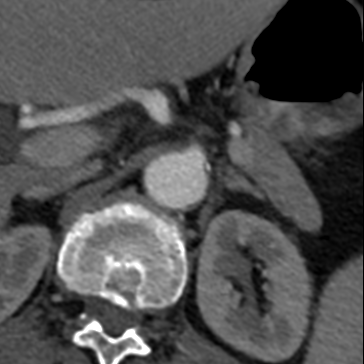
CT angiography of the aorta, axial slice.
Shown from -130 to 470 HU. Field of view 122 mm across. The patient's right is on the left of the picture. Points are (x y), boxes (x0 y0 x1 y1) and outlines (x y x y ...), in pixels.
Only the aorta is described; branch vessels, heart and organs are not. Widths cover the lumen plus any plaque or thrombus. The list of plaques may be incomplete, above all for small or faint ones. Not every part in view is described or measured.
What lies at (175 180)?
Contrast-filled lumen of the aorta.
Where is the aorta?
(144 152 205 209).
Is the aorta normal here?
Not aneurysmal, dissected or narrowed.
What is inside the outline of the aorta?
Contrast-filled lumen: near 260 HU.
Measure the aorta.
21 x 19 mm.